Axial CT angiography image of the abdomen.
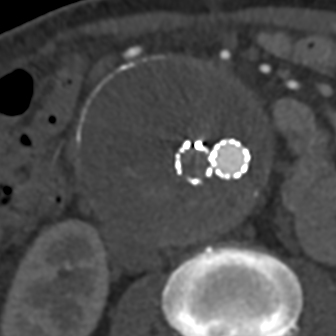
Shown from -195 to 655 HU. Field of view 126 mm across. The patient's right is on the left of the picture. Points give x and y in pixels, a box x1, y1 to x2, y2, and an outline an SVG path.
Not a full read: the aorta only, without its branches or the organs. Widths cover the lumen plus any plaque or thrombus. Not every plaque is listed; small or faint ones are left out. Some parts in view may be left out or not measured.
Findings:
Abdominal aorta x1=69 y1=51 x2=269 y2=245: aneurysm, 75 x 73 mm. Patent lumen: outline M227 142L243 148L245 163L240 172L232 176L221 173L215 167L217 150Z, on the left side, about 400 HU. Non-calcified plaque or thrombus: (x=131, y=134), near 40 HU. Bright stent struts ring the lumen.
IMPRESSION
Aneurysm of the abdominal aorta. Non-calcified plaque or thrombus.